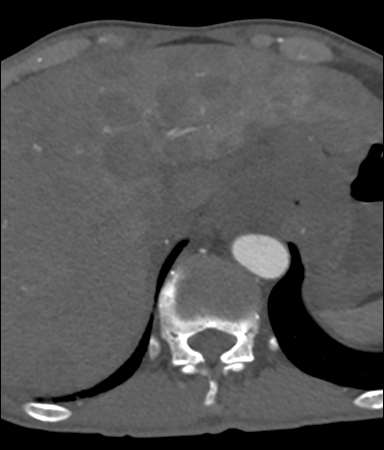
CT angiogram of the aorta, axial slice.
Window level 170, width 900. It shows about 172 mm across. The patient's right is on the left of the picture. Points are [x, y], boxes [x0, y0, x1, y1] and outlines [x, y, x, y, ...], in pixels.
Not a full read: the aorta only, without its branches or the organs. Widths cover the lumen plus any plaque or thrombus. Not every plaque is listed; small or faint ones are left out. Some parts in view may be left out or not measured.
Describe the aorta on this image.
[{"segment": "aorta", "location": "[233, 236, 287, 278]", "finding": "single lumen, without aneurysm or stenosis", "size": "about 18 mm wide, cut at a slant"}]